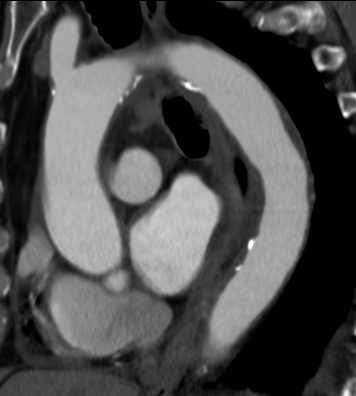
Oblique sagittal (candy-cane) CT angiography reformat of the thoracic aorta.
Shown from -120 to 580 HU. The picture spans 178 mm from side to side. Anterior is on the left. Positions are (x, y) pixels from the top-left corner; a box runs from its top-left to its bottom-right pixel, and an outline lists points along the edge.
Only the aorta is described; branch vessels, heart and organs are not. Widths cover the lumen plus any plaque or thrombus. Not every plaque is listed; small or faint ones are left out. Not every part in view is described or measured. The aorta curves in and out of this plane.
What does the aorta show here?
Aorta from the ascending part to the arch outline (108, 58) (132, 62) (134, 58) (134, 71) (152, 78) (136, 80) (140, 88) (130, 92) (117, 110) (120, 114) (107, 123) (97, 150) (95, 172) (121, 235) (120, 259) (70, 261) (58, 249) (48, 212) (45, 135) (51, 91) (70, 68): not aneurysmal, dissected or narrowed, up to about 32 mm wide on this picture.
Aorta from the arch to the descending thoracic part outline (169, 40) (211, 43) (250, 68) (282, 105) (312, 168) (312, 216) (302, 251) (234, 349) (210, 366) (198, 361) (208, 331) (204, 323) (215, 307) (213, 290) (256, 232) (257, 182) (207, 96) (173, 76) (164, 59) (164, 51) (176, 46): no aneurysm, dissection or stenosis, up to about 28 mm wide on this picture. Non-calcified plaque or thrombus: (221, 287); (261, 192); (290, 130). Wall calcification: (187, 85); (238, 268); (250, 244).